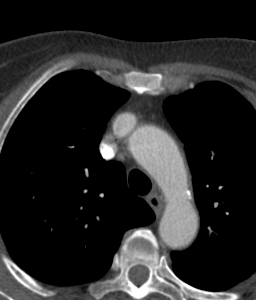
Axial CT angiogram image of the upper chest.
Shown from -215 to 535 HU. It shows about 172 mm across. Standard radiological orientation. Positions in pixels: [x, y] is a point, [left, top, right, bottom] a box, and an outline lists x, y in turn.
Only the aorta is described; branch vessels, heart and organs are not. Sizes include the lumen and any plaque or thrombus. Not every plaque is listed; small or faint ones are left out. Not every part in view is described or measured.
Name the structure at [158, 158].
Lumen of the aortic arch.
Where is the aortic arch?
Outline [145, 126, 153, 126, 163, 131, 173, 141, 182, 159, 186, 175, 186, 184, 190, 190, 190, 204, 196, 217, 195, 231, 192, 237, 182, 245, 169, 245, 161, 236, 160, 223, 167, 205, 165, 194, 154, 177, 130, 152, 130, 131].
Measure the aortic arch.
Seen along its length, about 26 mm in width.
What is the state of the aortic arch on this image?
Single lumen, without aneurysm or stenosis.
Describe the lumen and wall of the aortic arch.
Lumen: near 290 HU. Calcified plaque: [188, 192].